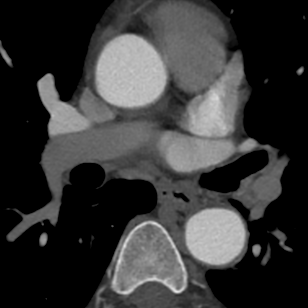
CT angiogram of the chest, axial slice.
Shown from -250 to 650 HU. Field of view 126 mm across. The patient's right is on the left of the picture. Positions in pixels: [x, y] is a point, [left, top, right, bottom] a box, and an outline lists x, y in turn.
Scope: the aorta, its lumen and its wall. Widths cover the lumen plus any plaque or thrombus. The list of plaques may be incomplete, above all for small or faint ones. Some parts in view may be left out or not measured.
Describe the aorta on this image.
Ascending aorta [96, 35, 165, 107]: single lumen, without aneurysm or stenosis, diameter about 30 mm.
Descending thoracic aorta [184, 203, 245, 264]: no aneurysm, dissection or stenosis, diameter about 25 mm. Lumen: about 410 HU.